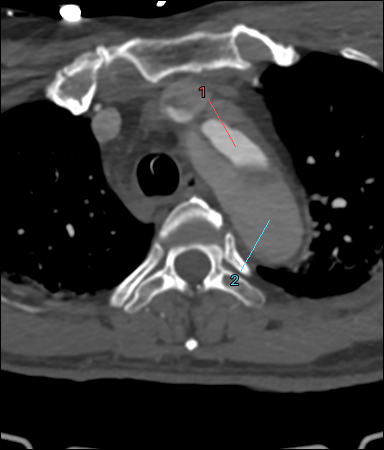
CT angiography of the upper chest, axial slice.
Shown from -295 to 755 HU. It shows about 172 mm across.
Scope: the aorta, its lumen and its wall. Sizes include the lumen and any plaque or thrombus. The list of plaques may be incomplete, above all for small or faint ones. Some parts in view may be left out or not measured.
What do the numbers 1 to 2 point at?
1. True lumen of the aortic arch.
2. False lumen of the aortic arch.
Dissection of the aortic arch.